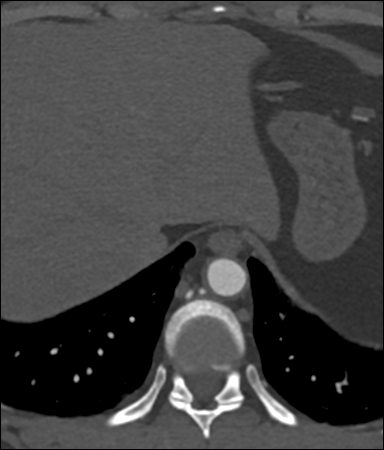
Transverse CT angiography image through the chest.
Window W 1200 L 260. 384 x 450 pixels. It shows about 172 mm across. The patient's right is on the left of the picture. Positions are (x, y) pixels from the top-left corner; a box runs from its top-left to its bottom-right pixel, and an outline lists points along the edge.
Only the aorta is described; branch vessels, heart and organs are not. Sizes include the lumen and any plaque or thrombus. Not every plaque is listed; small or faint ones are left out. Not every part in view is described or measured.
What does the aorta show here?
Descending thoracic aorta (209, 260)-(245, 294): normal, about 16 mm across.